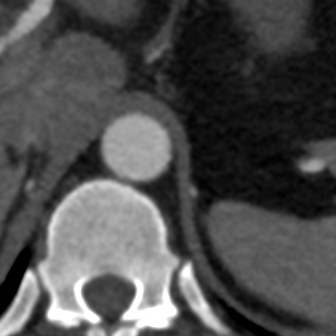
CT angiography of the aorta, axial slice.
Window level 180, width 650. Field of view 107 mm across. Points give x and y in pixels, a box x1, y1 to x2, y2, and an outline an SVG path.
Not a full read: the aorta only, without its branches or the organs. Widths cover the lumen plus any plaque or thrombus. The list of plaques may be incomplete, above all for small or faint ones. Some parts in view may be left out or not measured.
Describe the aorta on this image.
Aorta: x1=105 y1=115 x2=167 y2=178
- finding: normal
- size: 21 x 20 mm
- patent lumen: near 270 HU